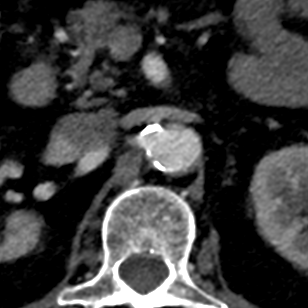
CT angiogram of the abdomen, axial slice.
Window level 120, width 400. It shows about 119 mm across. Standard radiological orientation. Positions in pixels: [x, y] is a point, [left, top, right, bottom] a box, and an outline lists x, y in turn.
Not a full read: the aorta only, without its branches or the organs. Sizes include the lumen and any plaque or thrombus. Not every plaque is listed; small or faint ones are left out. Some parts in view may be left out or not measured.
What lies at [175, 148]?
Contrast-filled lumen of the abdominal aorta.
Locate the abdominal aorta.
Outline [153, 124, 189, 129, 197, 137, 201, 146, 201, 160, 192, 173, 171, 176, 150, 164, 146, 156, 146, 143].
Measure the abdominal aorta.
Measuring 23 by 20 mm.
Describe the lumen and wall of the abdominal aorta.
Contrast-filled lumen: [175, 148]. Non-calcified plaque or thrombus: [190, 169], along the left posterior wall. Wall calcification: [148, 152], on the right side; [150, 128], on the right anterior side; [160, 167], along the right posterior wall.
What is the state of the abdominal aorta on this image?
No aneurysm, dissection or stenosis.